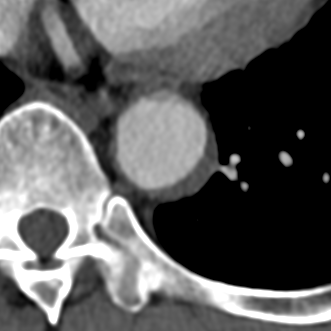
Axial CT angiogram image of the chest.
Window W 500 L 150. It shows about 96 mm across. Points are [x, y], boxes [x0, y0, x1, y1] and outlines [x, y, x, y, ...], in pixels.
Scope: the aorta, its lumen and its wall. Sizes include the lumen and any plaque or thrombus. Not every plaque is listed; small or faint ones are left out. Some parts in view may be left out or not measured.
Aorta:
Descending aorta [119, 95, 217, 200]: single lumen, without aneurysm or stenosis, about 30 mm across. Contrast-filled lumen: [160, 141]. Non-calcified wall material: [194, 179], on the left posterior side.
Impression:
No aneurysm, dissection or stenosis here. Atherosclerosis, with non-calcified plaque or thrombus.